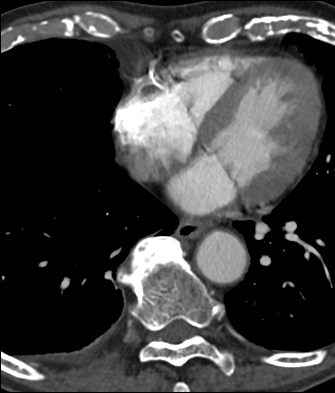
Axial CT angiography image of the chest.
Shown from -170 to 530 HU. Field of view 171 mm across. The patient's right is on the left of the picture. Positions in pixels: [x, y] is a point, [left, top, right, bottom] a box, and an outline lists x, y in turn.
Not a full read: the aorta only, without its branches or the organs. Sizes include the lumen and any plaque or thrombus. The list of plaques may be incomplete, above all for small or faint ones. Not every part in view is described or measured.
FINDINGS
Descending thoracic aorta outline [213, 231, 232, 234, 245, 251, 244, 269, 231, 282, 213, 281, 198, 268, 198, 248]: single lumen, without aneurysm or stenosis, about 26 mm across. Lumen: near 280 HU.
IMPRESSION
No aneurysm, dissection or stenosis here.